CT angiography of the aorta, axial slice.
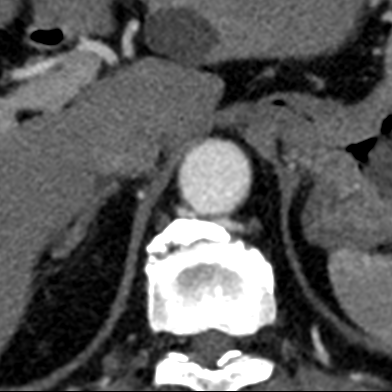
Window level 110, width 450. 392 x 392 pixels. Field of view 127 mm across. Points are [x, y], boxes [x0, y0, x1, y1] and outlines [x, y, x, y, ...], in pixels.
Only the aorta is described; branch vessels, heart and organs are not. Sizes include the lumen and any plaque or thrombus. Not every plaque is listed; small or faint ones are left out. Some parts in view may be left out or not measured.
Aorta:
Aorta [180, 141, 248, 213]: single lumen, without aneurysm or stenosis, diameter about 23 mm. Patent lumen: about 240 HU.
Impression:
No aneurysm, dissection or stenosis here.